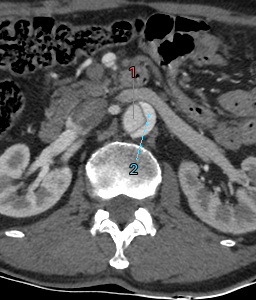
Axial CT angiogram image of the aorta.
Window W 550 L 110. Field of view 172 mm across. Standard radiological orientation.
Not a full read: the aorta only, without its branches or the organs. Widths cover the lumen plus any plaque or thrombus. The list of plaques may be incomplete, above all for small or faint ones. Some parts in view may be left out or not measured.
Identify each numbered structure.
1. True lumen of the aorta.
2. False lumen of the aorta.
Dissection of the aorta.